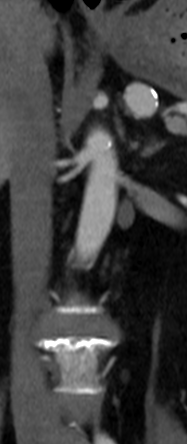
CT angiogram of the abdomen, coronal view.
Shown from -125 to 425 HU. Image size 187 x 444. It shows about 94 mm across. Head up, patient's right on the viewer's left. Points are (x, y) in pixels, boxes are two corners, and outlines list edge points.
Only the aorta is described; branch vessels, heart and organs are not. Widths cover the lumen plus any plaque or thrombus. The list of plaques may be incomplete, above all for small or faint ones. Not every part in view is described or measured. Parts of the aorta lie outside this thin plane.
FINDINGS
Abdominal aorta (78, 134)-(117, 255): not aneurysmal, dissected or narrowed, only partly in this plane.
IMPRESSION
No aneurysm, dissection or stenosis here.